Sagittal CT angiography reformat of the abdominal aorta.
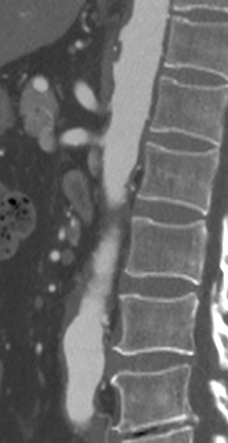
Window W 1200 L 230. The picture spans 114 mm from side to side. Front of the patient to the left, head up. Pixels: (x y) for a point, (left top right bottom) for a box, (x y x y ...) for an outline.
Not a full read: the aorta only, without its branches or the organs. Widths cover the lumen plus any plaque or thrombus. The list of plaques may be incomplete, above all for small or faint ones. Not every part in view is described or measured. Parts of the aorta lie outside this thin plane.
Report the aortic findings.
[{"segment": "aorta from the descending thoracic part to the abdominal part", "location": "outline (134 0 169 0 168 14 136 161 124 185 123 201 128 206 122 216 123 228 107 235 99 233 104 218 101 200 108 198 102 139 111 121 111 108 106 105 116 88 113 64 122 48 118 38 133 14)", "finding": "not aneurysmal, dissected or narrowed", "size": "up to about 20 mm wide on this picture", "non-calcified plaque or thrombus": "outline (102 200 107 200 107 206 115 210 122 203 128 203 127 211 122 216 124 219 121 229 109 228 108 233 99 233 103 226 100 223 104 218)"},
{"segment": "abdominal aorta", "location": "outline (96 237 113 237 116 242 114 261 117 262 118 267 110 274 112 283 108 291 109 296 113 299 107 302 67 301 68 293 75 288 87 258 94 257 99 251 100 243 104 241)", "finding": "no aneurysm, dissection or stenosis", "size": "cut off-center by this plane", "contrast-filled lumen": "outline (106 237 113 237 116 242 116 254 112 263 107 292 103 296 103 301 83 301 83 297 90 290 89 284 96 281 94 257 99 251 100 243)", "non-calcified plaque or thrombus": "outline (88 257 93 258 93 265 89 271 95 277 89 280 88 291 80 301 69 301 69 294 78 283 78 277); (107 298)"},
{"segment": "abdominal aorta", "location": "(58 302 109 331)", "finding": "dissection", "size": "cut off-center by this plane", "true lumen": "outline (82 302 104 303 103 311 108 323 102 325 102 331 67 330 79 313), about 470 HU", "non-calcified plaque or thrombus": "(72 308), about 50 HU"},
{"segment": "abdominal aorta", "location": "(57 332 112 424)", "finding": "no aneurysm, dissection or stenosis", "size": "greatest width here about 22 mm", "non-calcified plaque or thrombus": "outline (58 352 64 353 64 364 66 365 64 371 67 376 65 383 62 381 63 372 58 364); (107 347)"}]